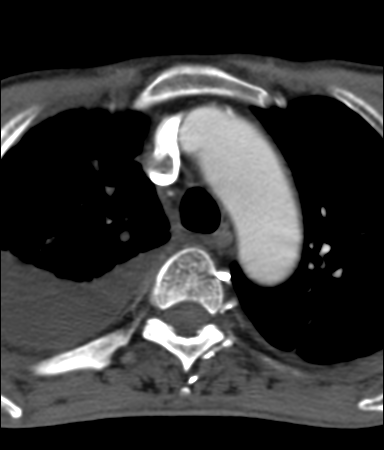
Axial CT angiography image of the upper chest.
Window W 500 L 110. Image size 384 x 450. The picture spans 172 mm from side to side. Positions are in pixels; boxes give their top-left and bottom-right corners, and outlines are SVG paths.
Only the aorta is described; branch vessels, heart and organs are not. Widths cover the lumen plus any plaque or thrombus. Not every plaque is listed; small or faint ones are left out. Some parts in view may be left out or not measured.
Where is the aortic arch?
Outline M202 107L230 110L245 120L263 137L278 159L293 198L299 224L297 257L290 270L278 281H258L245 271L239 257L236 226L230 214L204 176L200 160L177 144V138L194 112Z.
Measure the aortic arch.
Seen along its length, about 31 mm in width.
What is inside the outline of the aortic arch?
Contrast-filled lumen: near 220 HU.
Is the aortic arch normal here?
Single lumen, without aneurysm or stenosis.